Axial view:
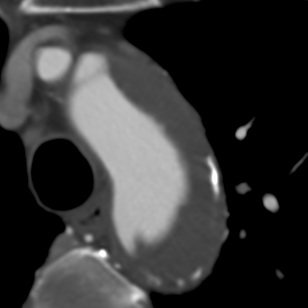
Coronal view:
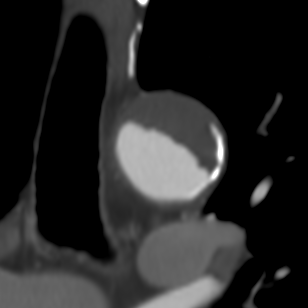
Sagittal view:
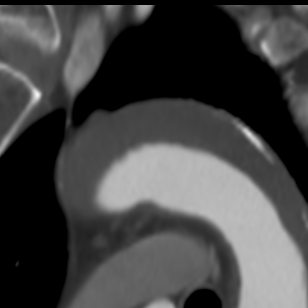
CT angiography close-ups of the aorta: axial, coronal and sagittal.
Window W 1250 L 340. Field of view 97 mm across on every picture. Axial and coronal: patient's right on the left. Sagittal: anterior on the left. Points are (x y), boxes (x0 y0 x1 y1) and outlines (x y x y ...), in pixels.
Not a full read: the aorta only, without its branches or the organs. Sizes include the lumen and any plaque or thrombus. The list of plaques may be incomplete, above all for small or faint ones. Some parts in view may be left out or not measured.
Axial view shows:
Aortic arch outline (89 44 109 44 126 50 162 71 190 106 203 145 214 157 222 199 218 249 207 273 188 285 167 288 147 283 125 268 110 232 112 180 104 163 74 127 63 86 43 79 36 70 36 53 40 48 77 50): non-enhancing thickening of the wall, cut lengthwise, about 34 mm wide. Lumen: (144 172), 50% of the cross-section, near 610 HU. Wall thickening: (183 250). Calcified plaque: (214 177).
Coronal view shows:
Aortic arch (103 92 228 206): non-enhancing thickening of the wall, up to about 32 mm wide on this picture. Lumen: (159 167). Wall thickening: (180 118). Calcified plaque: (218 170); (220 152).
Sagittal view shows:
Aorta from the arch to the descending thoracic part outline (144 100 218 108 242 136 275 153 307 206 307 307 237 307 237 260 195 214 123 210 102 222 79 222 70 213 57 193 64 185 54 168 66 157 60 148 78 144 75 137 88 124): non-enhancing thickening of the wall, greatest width here about 36 mm. Lumen: (227 199). Wall thickening: (148 124); (152 209).
Impression:
Non-enhancing wall thickening of the aortic arch and descending aorta. Calcified plaque.